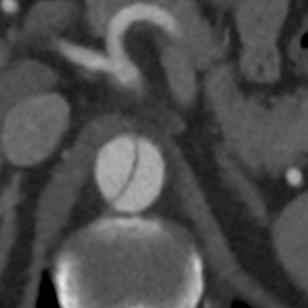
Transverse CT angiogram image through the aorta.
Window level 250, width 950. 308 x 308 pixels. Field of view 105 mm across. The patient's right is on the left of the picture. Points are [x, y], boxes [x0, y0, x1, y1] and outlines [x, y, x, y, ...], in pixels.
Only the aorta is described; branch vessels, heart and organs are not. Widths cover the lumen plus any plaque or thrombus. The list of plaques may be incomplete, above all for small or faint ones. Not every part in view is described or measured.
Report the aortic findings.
Aorta [95, 134, 163, 211]: dissected, with a true and a false lumen, 27 x 24 mm. True lumen: [116, 162], along the right anterior wall. False lumen: outline [145, 147, 154, 149, 163, 162, 161, 189, 141, 211, 118, 211, 114, 202, 126, 192], along the left posterior wall, near 390 HU.